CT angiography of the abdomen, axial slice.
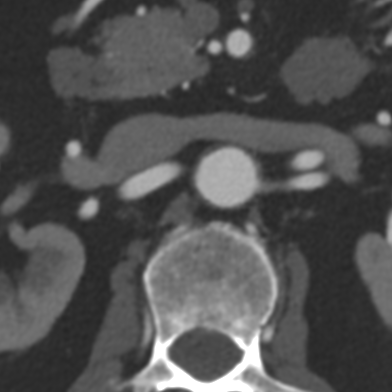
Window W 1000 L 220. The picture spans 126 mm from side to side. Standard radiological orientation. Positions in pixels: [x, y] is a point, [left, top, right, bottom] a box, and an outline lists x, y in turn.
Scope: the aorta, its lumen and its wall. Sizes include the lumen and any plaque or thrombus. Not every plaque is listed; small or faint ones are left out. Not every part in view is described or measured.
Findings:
Abdominal aorta [191, 144, 259, 205]: no aneurysm, dissection or stenosis, measuring 22 by 19 mm. Contrast-filled lumen: near 400 HU.
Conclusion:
No aneurysm, dissection or stenosis here.